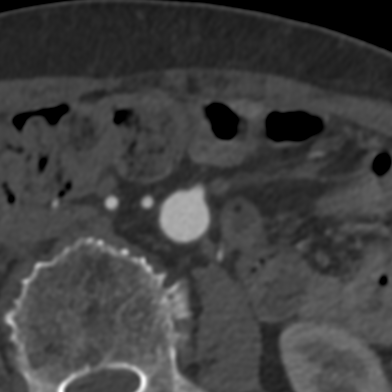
Axial CT angiography image of the abdomen.
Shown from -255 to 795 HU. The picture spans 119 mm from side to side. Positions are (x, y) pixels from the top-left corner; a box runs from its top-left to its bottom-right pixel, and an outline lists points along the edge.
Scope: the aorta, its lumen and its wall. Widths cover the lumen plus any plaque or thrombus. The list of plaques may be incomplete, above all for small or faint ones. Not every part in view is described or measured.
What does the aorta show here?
[{"segment": "abdominal aorta", "location": "(160, 191)-(209, 241)", "finding": "single lumen, without aneurysm or stenosis", "size": "diameter about 16 mm"}]